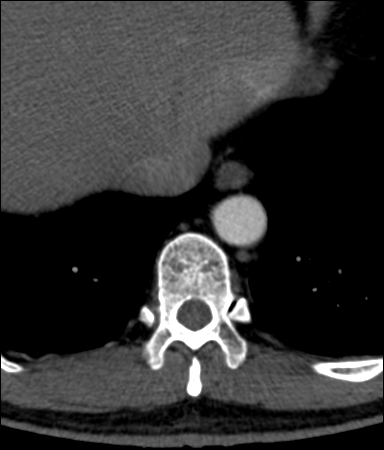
Axial CT angiogram image of the chest.
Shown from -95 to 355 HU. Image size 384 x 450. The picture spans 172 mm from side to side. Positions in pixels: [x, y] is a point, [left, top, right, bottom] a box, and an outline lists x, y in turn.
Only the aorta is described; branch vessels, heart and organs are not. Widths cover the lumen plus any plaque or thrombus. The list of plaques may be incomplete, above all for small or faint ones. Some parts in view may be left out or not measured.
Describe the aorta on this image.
Descending aorta: [213, 197, 264, 243]
- finding: not aneurysmal, dissected or narrowed
- size: diameter about 22 mm
- lumen: about 210 HU